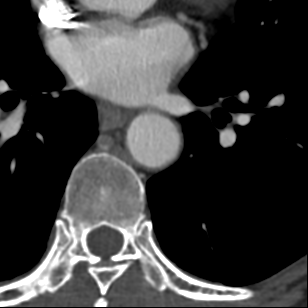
CT angiogram of the chest, axial slice.
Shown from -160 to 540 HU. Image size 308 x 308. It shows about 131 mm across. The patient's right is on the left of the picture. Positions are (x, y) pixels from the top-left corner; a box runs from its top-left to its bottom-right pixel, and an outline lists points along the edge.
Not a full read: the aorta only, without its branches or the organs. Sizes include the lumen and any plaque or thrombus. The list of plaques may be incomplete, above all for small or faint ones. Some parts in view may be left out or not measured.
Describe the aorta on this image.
Descending thoracic aorta (127, 113)-(178, 165): single lumen, without aneurysm or stenosis, about 23 mm across.